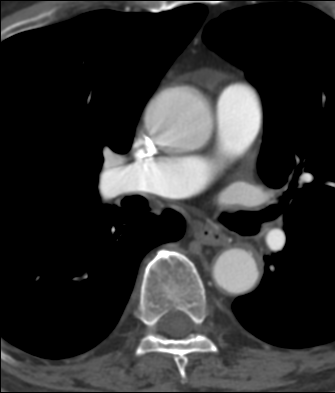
CT angiogram of the chest, axial slice.
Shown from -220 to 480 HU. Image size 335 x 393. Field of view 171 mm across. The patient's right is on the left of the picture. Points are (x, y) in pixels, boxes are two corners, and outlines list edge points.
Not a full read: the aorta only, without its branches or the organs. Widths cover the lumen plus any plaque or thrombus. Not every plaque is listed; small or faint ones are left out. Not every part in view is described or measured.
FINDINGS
Ascending aorta (145, 88)-(211, 151): single lumen, without aneurysm or stenosis, about 33 mm across. Lumen: near 280 HU.
Descending thoracic aorta (210, 241)-(262, 294): not aneurysmal, dissected or narrowed, diameter about 27 mm. Lumen: (235, 271). Non-calcified plaque or thrombus: outline (231, 241) (245, 242) (256, 250) (262, 262) (261, 275) (258, 274) (257, 266) (249, 249) (247, 251) (240, 248) (228, 249) (218, 257) (213, 268) (210, 267) (211, 258) (216, 250), along the anterior wall, about 50 HU.
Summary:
No aneurysm, dissection or stenosis here. Atherosclerosis, with non-calcified plaque or thrombus.